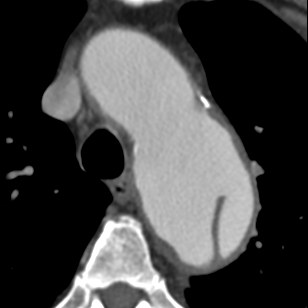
Transverse CT angiography image through the upper chest.
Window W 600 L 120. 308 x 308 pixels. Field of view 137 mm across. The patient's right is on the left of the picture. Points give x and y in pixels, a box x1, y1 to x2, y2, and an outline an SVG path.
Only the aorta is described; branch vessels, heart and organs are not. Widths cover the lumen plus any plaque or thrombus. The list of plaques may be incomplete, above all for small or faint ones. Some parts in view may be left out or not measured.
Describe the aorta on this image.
Aortic arch outline M107 30L141 33L163 48L182 67L209 117L230 136L248 172L253 213L244 237L227 256L213 257L201 265L184 262L146 216L134 174L136 142L121 123L101 108L81 74L84 49L95 36Z: partly dissected, cut lengthwise, about 48 mm wide. False lumen: outline M243 170L248 172L244 179L253 194V207H248L252 211L250 222H245V233L237 230L225 242H219V219L226 216L221 214L225 193L243 177Z; (x=235, y=242).